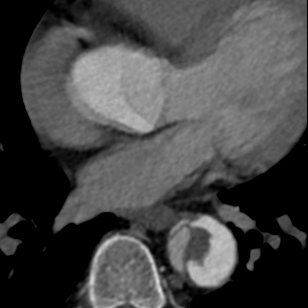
Transverse CT angiography image through the chest.
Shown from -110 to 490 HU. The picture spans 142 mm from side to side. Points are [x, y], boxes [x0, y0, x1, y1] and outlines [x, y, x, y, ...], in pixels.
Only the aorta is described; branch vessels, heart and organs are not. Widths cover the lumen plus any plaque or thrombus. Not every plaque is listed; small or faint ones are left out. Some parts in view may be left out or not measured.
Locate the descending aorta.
[168, 217, 234, 285].
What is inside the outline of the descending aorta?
True lumen: outline [179, 231, 188, 231, 189, 235, 180, 258, 182, 269, 177, 269, 173, 265, 170, 258, 171, 251, 168, 248, 168, 243], along the right wall, near 200 HU. False lumen: [218, 262], along the left wall, about 310 HU. Non-calcified plaque or thrombus: outline [189, 227, 202, 228, 210, 235, 208, 250, 202, 262, 195, 259, 183, 262, 183, 251, 190, 237], on the right anterior side, about 60 HU.
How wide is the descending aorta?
33 x 30 mm.
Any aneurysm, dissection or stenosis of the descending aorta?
Dissection, with two lumens.